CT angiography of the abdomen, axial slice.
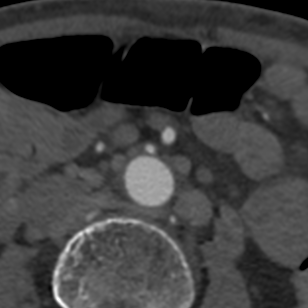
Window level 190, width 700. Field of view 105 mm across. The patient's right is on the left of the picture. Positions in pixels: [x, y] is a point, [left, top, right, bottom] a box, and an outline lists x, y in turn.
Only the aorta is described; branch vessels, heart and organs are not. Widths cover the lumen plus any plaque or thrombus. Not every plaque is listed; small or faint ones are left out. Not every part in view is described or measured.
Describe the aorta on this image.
Abdominal aorta outline [138, 158, 158, 160, 172, 178, 170, 194, 158, 204, 142, 204, 126, 187, 128, 166]: not aneurysmal, dissected or narrowed, 17 x 15 mm.